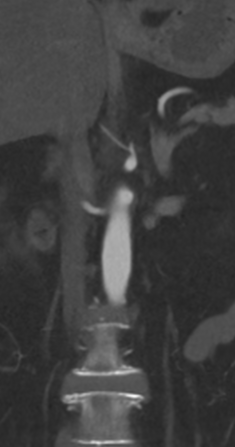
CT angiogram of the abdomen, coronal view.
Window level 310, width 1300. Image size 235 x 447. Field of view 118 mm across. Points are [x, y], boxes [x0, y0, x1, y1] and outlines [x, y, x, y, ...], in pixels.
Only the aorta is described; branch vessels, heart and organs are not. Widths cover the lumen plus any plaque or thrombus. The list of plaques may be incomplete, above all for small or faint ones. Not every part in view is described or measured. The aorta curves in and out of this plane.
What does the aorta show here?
Abdominal aorta outline [121, 188, 126, 188, 132, 194, 132, 199, 127, 206, 130, 239, 129, 273, 121, 301, 114, 301, 107, 292, 103, 276, 103, 248, 115, 197]: no aneurysm, dissection or stenosis, cut off-center by this plane.